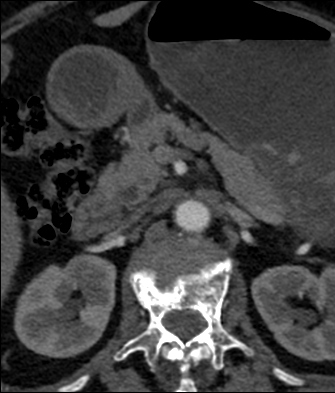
Axial CT angiogram image of the abdomen.
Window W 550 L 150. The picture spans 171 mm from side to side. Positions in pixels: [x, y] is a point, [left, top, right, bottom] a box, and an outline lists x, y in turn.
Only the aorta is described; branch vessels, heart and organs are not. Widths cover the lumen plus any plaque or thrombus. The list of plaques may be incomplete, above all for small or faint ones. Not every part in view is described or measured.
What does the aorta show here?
Abdominal aorta: [176, 200, 209, 231]
- finding: single lumen, without aneurysm or stenosis
- size: measuring 18 by 16 mm
- patent lumen: near 240 HU